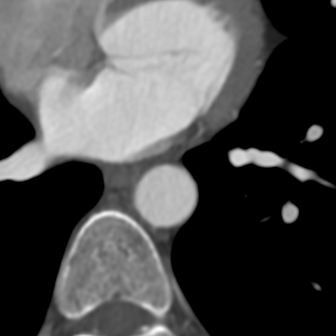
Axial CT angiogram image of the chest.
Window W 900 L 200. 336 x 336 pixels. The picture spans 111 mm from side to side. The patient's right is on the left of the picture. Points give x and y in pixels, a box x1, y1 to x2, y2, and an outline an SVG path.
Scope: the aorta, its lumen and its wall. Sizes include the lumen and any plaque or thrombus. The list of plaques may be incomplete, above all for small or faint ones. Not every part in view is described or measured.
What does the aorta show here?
Descending aorta: x1=134 y1=164 x2=196 y2=226
- finding: not aneurysmal, dissected or narrowed
- size: 21 x 20 mm